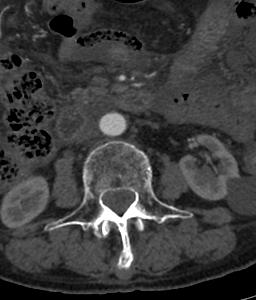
CT angiogram of the abdomen, axial slice.
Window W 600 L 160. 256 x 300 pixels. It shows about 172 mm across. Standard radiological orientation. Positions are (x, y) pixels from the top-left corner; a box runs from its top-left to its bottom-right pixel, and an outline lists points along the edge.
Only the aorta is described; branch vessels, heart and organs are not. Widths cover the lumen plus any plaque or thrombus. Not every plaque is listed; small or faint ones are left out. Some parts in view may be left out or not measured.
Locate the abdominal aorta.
(100, 114)-(124, 134).
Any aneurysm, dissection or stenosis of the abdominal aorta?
Not aneurysmal, dissected or narrowed.
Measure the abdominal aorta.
17 x 14 mm.
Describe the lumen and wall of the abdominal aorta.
Lumen: about 260 HU.